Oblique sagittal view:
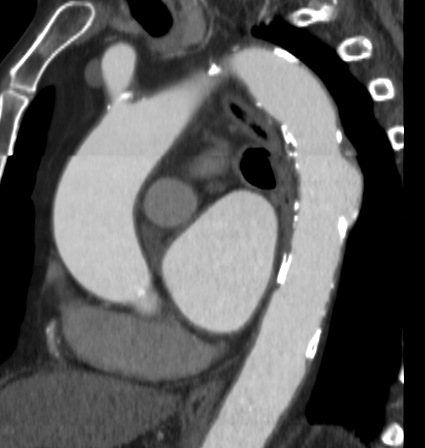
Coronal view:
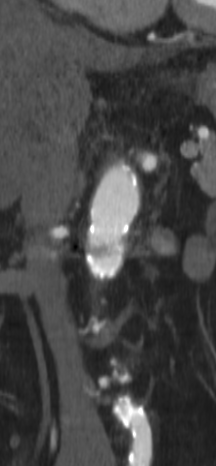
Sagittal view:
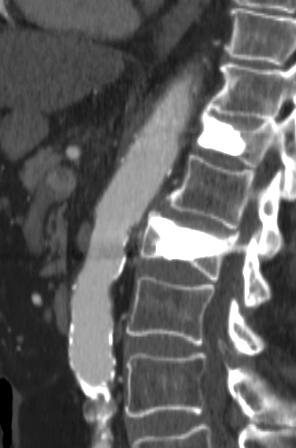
Oblique sagittal, coronal and sagittal CT reformats along the aorta.
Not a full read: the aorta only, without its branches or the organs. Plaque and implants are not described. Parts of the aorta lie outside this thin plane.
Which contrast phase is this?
This is an arterial-phase CT angiogram. The aortic blood measures about 370 HU.